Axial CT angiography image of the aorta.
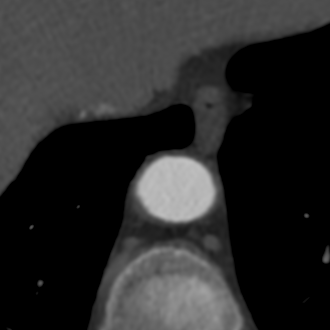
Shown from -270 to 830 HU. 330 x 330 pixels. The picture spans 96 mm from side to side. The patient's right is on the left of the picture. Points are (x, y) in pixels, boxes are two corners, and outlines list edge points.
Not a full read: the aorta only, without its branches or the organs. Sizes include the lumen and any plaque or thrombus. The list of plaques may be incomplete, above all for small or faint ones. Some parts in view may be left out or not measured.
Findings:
Aorta outline (161, 159) (189, 159) (208, 173) (212, 199) (198, 215) (172, 220) (156, 215) (144, 203) (140, 182): not aneurysmal, dissected or narrowed, measuring 21 by 18 mm.
Impression:
No aneurysm, dissection or stenosis here.